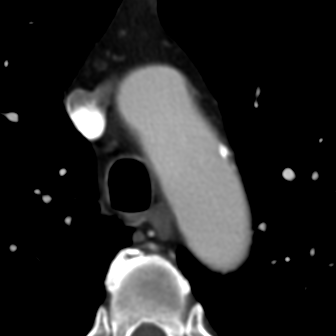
CT angiogram of the upper chest, axial slice.
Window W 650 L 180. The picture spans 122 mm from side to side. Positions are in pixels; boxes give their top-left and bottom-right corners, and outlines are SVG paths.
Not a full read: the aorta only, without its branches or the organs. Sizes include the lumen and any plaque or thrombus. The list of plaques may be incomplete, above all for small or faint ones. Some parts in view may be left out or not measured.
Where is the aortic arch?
Outline M147 68H169L181 78L190 106L208 131L230 153L232 173L236 177L245 212V242L240 254L227 266L203 259L189 244L139 131L121 111V87L132 74Z.
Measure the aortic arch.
Cut lengthwise, about 26 mm wide.
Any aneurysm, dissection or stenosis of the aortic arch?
Not aneurysmal, dissected or narrowed.
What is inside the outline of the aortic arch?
Lumen: about 270 HU. Wall calcification: (x=223, y=152).